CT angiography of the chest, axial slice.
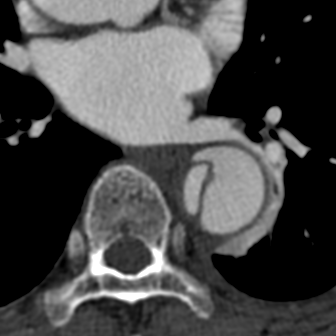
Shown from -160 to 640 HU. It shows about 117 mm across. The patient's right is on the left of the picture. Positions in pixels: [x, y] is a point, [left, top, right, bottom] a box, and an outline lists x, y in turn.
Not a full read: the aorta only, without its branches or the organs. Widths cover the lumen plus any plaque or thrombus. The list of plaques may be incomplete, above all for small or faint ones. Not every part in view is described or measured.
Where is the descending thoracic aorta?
[170, 147, 263, 231].
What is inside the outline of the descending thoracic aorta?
True lumen: outline [196, 166, 200, 167, 202, 182, 198, 206, 195, 212, 191, 212, 185, 206, 183, 189, 189, 171], on the right side. False lumen: outline [209, 147, 234, 147, 243, 151, 258, 164, 263, 178, 263, 198, 256, 215, 232, 231, 211, 231, 201, 222, 203, 198, 214, 179, 214, 163, 205, 158, 200, 160, 199, 152], on the left side, about 340 HU. Non-calcified wall material: outline [182, 163, 190, 163, 192, 167, 184, 171, 186, 175, 181, 184, 174, 185, 170, 181, 171, 172], on the right side.
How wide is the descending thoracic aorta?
About 31 mm across.
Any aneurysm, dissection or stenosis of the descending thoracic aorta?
Dissected, with a true and a false lumen.